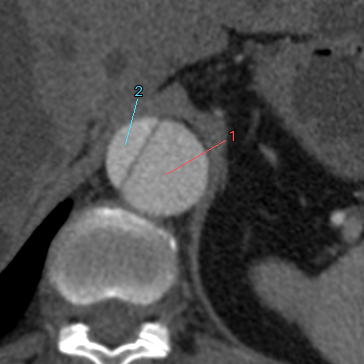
Transverse CT angiography image through the aorta.
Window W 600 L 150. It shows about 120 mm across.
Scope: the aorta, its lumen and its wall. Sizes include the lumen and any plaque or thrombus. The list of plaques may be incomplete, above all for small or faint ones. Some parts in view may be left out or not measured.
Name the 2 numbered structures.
1. False lumen of the aorta.
2. True lumen of the aorta.
Dissection of the aorta.